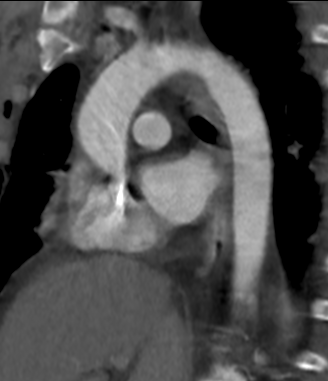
CT angiography, oblique sagittal view along the aortic arch.
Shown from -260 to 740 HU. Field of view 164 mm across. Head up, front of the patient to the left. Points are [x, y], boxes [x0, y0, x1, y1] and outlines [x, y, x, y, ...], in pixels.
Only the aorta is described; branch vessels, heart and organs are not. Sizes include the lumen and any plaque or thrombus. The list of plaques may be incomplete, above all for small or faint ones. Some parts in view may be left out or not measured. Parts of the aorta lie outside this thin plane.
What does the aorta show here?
[{"segment": "aorta from the ascending part to the descending thoracic part", "location": "outline [139, 43, 146, 50, 170, 45, 215, 53, 246, 83, 255, 99, 268, 145, 268, 209, 261, 256, 244, 296, 237, 295, 235, 281, 234, 147, 225, 116, 204, 77, 181, 68, 146, 90, 129, 118, 123, 159, 92, 159, 81, 142, 79, 115, 87, 95, 101, 73]", "finding": "normal", "size": "greatest width here about 24 mm"}]